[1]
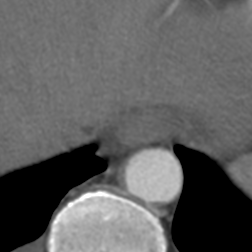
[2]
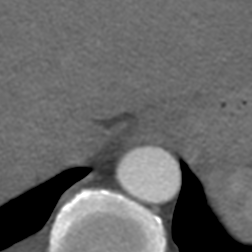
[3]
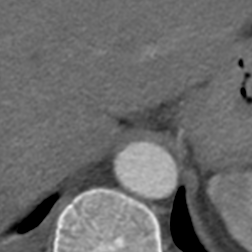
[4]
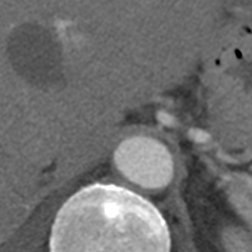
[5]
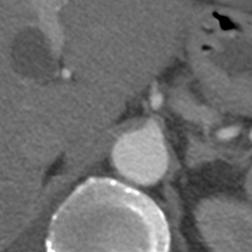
Consecutive axial CT angiogram images running from head to feet.
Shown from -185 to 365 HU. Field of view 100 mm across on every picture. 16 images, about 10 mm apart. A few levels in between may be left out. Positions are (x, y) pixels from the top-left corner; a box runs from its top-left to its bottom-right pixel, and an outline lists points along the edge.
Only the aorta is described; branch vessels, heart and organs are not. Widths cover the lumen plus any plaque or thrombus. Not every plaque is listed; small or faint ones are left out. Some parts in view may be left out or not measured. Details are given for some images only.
Image 2. Aorta (118, 149)-(178, 200): single lumen, without aneurysm or stenosis, measuring 24 by 21 mm.
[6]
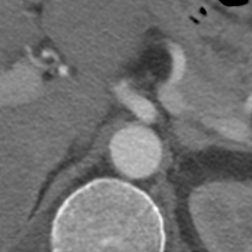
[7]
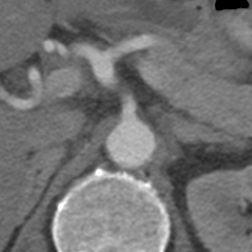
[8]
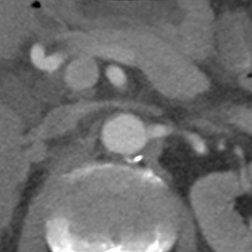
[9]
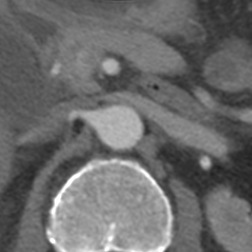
Image 8. Abdominal aorta (103, 115)-(144, 163): no aneurysm, dissection or stenosis, 20 x 16 mm. Calcified plaque: (138, 158), along the posterior wall.
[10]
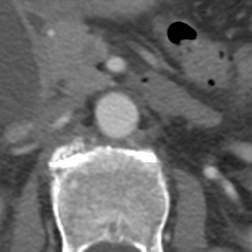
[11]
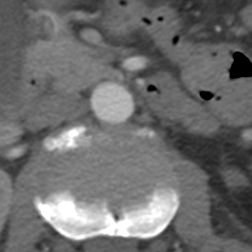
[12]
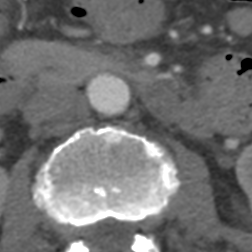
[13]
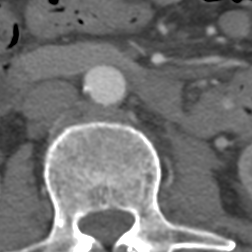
Image 10. Abdominal aorta (96, 95)-(136, 136): single lumen, without aneurysm or stenosis, diameter about 16 mm.
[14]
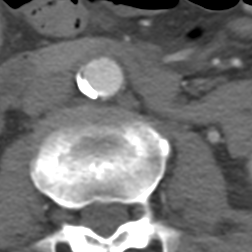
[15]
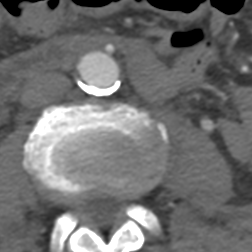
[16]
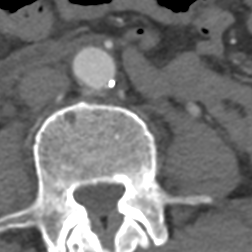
Image 16. Abdominal aorta (75, 49)-(112, 89): no aneurysm, dissection or stenosis, measuring 17 by 14 mm. Calcified plaque: (111, 83), on the left posterior side.
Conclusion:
No aneurysm, dissection or stenosis on these images. Atherosclerosis, with calcified and non-calcified wall material.